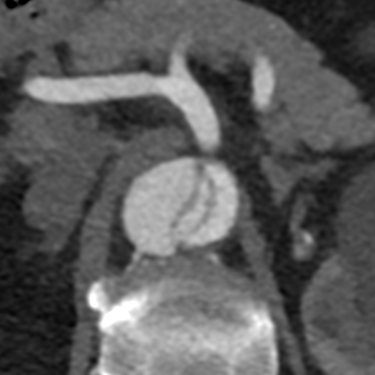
CT angiography of the aorta, axial slice.
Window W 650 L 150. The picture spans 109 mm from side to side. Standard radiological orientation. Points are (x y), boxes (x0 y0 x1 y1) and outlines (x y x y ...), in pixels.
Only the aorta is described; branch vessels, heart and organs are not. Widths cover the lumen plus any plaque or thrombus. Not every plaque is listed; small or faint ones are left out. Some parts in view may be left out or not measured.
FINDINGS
Aorta outline (180 159 191 159 200 166 221 166 229 174 236 190 231 225 217 239 203 243 182 241 168 253 143 250 126 229 126 199 143 175): dissection, with two lumens, 34 x 26 mm. True lumen: outline (207 166 221 166 233 180 236 210 222 236 189 243 178 237 179 222 195 206 200 195 198 182 205 180 210 189 201 224 207 222 209 210 216 204 216 187), along the left wall, about 300 HU. False lumen: outline (180 159 192 160 194 188 176 210 176 218 169 222 177 239 168 253 143 250 126 229 126 199 140 178 161 164), on the right side, near 280 HU.
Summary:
Dissection of the aorta.